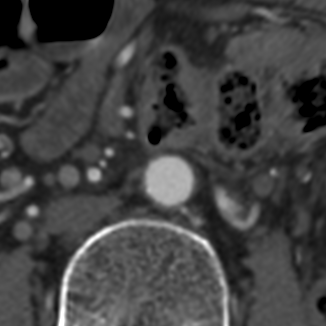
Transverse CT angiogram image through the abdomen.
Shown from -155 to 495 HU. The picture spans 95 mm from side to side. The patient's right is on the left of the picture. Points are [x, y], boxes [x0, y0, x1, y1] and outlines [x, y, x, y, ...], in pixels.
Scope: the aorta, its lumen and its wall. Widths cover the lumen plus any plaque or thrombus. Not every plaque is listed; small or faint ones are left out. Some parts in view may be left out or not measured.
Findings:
Abdominal aorta outline [163, 157, 174, 157, 191, 172, 191, 188, 177, 202, 162, 202, 148, 192, 146, 172]: no aneurysm, dissection or stenosis, diameter about 13 mm.
IMPRESSION
No aneurysm, dissection or stenosis here.